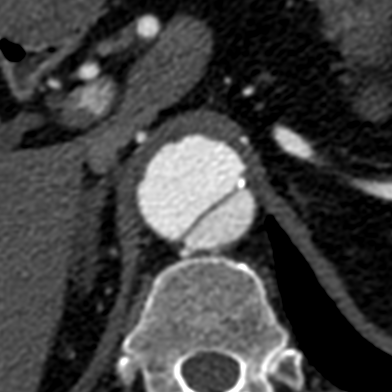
Transverse CT angiogram image through the aorta.
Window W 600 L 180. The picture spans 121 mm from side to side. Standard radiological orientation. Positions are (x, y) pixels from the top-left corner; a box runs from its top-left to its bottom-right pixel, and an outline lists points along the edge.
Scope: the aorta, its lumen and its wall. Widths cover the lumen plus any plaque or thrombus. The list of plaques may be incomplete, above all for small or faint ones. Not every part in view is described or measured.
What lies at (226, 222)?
True lumen of the aorta.
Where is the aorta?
Outline (184, 135) (211, 135) (226, 141) (244, 161) (248, 187) (255, 201) (253, 220) (248, 227) (215, 256) (186, 251) (179, 243) (160, 236) (151, 222) (143, 195) (145, 163) (160, 146).
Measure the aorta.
About 35 mm across.
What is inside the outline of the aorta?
True lumen: outline (237, 187) (241, 191) (250, 190) (255, 201) (253, 220) (248, 227) (215, 256) (210, 255) (209, 249) (186, 251) (182, 240), on the left posterior side, about 330 HU. False lumen: outline (184, 135) (208, 135) (210, 141) (226, 141) (242, 157) (244, 179) (180, 241) (170, 241) (160, 236) (151, 222) (143, 195) (143, 172) (156, 150), on the right anterior side, near 390 HU.
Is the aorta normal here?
Dissection, with two lumens.